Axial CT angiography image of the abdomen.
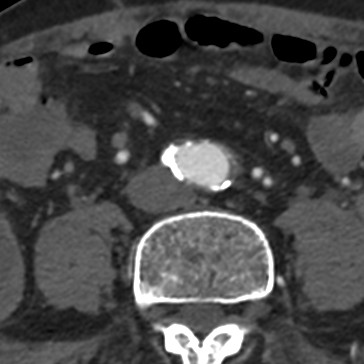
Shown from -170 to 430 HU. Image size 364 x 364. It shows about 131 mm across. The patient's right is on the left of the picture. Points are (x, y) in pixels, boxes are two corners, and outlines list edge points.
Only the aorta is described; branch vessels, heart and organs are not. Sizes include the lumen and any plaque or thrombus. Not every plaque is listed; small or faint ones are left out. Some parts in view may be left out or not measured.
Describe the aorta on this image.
[{"segment": "abdominal aorta", "location": "outline (193, 141) (207, 141) (230, 155) (230, 164) (226, 168) (228, 185) (224, 189) (211, 191) (202, 183) (189, 183) (185, 179) (177, 166) (177, 159) (181, 149)", "finding": "single lumen, without aneurysm or stenosis", "size": "about 16 mm wide, cut at a slant", "contrast-filled lumen": "about 290 HU", "wall calcification": "(226, 184), along the left posterior wall"}]